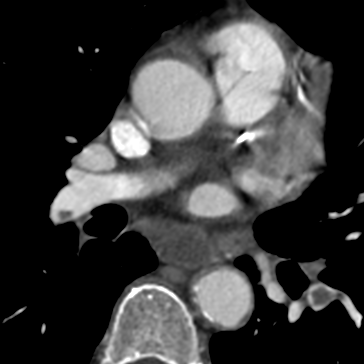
CT angiogram of the chest, axial slice.
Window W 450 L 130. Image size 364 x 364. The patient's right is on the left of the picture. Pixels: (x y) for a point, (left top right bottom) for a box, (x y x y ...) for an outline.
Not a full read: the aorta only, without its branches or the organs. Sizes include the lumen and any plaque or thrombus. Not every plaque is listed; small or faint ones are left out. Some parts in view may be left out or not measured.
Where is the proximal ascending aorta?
Outline (169 53 203 57 213 64 222 82 222 99 211 124 188 138 169 138 158 133 148 123 142 108 142 82 146 71 158 57).
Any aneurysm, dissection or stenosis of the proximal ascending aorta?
No aneurysm, dissection or stenosis.
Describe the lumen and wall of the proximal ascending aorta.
Patent lumen: about 240 HU.
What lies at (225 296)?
Patent lumen of the descending aorta.
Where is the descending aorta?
Outline (212 268 235 270 252 289 252 307 247 317 231 328 212 328 203 324 191 307 191 290 196 280).
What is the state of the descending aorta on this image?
No aneurysm, dissection or stenosis.
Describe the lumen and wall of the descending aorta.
Patent lumen: (225 296), near 230 HU. Non-calcified plaque or thrombus: (196 306), on the right side, near 80 HU.